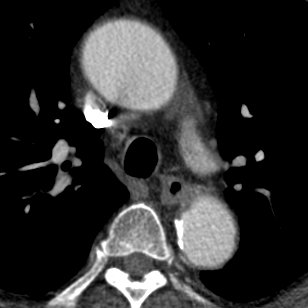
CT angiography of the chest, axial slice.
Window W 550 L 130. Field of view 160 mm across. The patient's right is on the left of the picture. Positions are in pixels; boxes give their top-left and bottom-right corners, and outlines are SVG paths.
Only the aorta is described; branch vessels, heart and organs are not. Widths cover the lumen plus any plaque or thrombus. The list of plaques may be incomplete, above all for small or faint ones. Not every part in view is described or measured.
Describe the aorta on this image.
Ascending aorta: outline M117 20L138 21L147 25L161 37L173 56L175 89L171 97L158 108L134 109L117 102H111L100 95L86 76L83 68V47L87 38L97 28L109 21Z
- finding: wider than usual
- size: about 43 mm wide, cut at a slant
Descending aorta: outline M197 195H207L218 201L231 216L235 228L232 251L223 261L215 265L194 264L178 245L175 219L189 209Z
- finding: wider than usual
- size: diameter about 34 mm
- wall calcification: (x=180, y=230), along the right wall